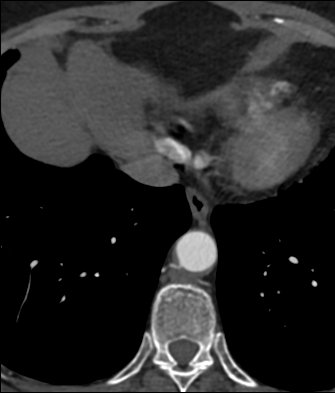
Transverse CT angiography image through the chest.
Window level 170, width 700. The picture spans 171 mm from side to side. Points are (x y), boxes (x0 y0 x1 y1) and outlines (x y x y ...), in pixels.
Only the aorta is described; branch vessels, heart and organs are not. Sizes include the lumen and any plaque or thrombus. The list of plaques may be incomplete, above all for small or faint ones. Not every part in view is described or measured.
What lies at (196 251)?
Patent lumen of the descending aorta.
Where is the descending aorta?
(177 232 215 270).
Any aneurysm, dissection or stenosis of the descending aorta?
Not aneurysmal, dissected or narrowed.
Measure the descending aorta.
Diameter about 20 mm.
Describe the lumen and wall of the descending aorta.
Patent lumen: about 360 HU.